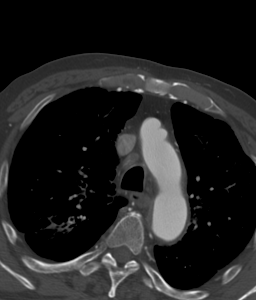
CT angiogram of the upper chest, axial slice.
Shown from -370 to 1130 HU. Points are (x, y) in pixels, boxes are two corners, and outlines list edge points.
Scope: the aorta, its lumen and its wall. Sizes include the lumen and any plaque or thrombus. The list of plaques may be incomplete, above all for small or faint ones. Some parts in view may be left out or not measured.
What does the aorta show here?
Aortic arch: outline (149, 118) (156, 119) (160, 123) (159, 126) (166, 131) (164, 139) (174, 150) (180, 166) (179, 187) (186, 206) (186, 217) (179, 234) (169, 240) (158, 236) (152, 228) (154, 203) (160, 192) (160, 187) (157, 179) (144, 159) (142, 138) (140, 133) (142, 124)
- finding: wall partly thickened by non-enhancing material
- lumen: about 570 HU